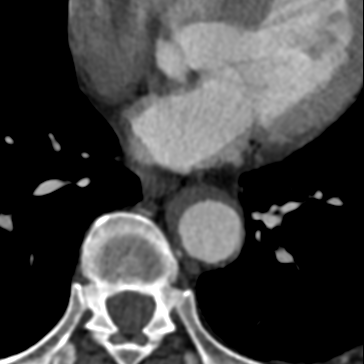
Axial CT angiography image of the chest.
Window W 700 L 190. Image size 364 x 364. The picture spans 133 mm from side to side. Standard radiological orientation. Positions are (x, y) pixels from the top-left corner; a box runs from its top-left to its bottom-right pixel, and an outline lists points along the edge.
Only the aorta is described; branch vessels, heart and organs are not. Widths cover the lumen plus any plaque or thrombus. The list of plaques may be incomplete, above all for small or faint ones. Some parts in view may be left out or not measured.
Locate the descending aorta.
(168, 185)-(239, 261).
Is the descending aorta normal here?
Non-enhancing wall thickening beside the lumen.
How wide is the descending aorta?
Measuring 30 by 25 mm.
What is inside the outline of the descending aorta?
Patent lumen: outline (207, 200) (229, 207) (239, 219) (239, 245) (218, 261) (206, 261) (191, 255) (183, 245) (179, 232) (183, 214) (190, 207), along the left posterior wall, taking 65% of the vessel's area, near 280 HU. Wall thickening: (187, 199), along the right anterior wall, about 30 HU.